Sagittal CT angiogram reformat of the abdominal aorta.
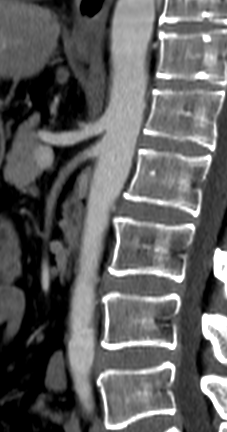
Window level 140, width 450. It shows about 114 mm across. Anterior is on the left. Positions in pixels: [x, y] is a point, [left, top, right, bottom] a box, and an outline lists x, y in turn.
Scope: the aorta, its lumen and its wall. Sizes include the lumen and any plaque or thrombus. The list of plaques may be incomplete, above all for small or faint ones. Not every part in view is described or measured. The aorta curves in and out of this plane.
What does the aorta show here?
Aorta from the descending thoracic part to the abdominal part outline [120, 0, 153, 0, 153, 20, 143, 55, 146, 78, 138, 133, 125, 180, 106, 212, 99, 240, 91, 280, 93, 357, 82, 368, 69, 357, 73, 298, 92, 182, 107, 133, 104, 127, 115, 73, 112, 27]: no aneurysm, dissection or stenosis, greatest width here about 19 mm.